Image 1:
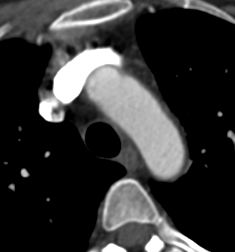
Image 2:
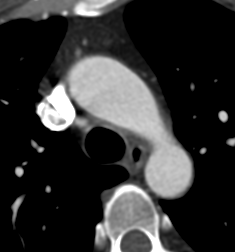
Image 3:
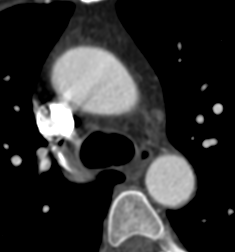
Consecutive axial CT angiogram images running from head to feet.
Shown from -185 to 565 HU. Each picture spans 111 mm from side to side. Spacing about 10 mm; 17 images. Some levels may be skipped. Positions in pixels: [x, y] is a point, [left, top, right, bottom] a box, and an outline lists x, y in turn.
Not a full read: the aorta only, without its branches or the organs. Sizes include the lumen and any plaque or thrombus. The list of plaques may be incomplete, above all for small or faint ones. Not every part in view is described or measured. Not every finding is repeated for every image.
Image 3. Ascending aorta outline [77, 47, 101, 48, 124, 67, 136, 89, 136, 101, 133, 106, 121, 113, 93, 113, 80, 107, 70, 107, 63, 100, 54, 87, 54, 64, 68, 50]: no aneurysm, dissection or stenosis, about 30 mm wide, cut at a slant. Descending aorta outline [163, 155, 183, 158, 193, 176, 193, 189, 180, 204, 162, 204, 148, 191, 147, 172, 151, 164]: normal, diameter about 23 mm.
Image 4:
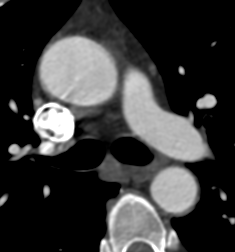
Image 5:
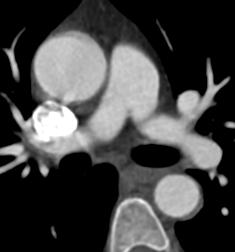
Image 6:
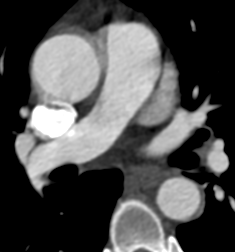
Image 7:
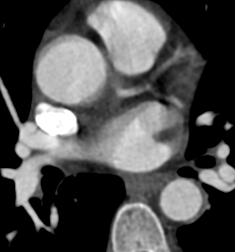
Image 5. Proximal ascending aorta outline [70, 31, 84, 34, 97, 44, 106, 62, 106, 74, 99, 88, 90, 97, 63, 103, 57, 97, 50, 97, 40, 86, 34, 73, 34, 60, 37, 51, 47, 40]: not aneurysmal, dissected or narrowed, 34 x 33 mm. Descending aorta outline [167, 175, 184, 175, 197, 185, 197, 204, 191, 211, 180, 217, 165, 214, 155, 202, 155, 188]: normal, 21 x 20 mm.
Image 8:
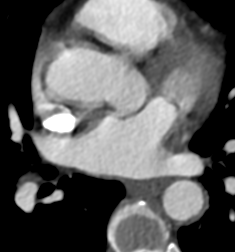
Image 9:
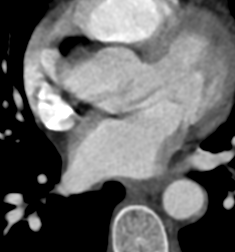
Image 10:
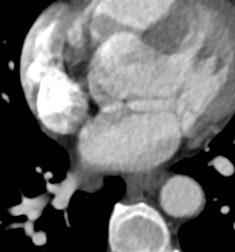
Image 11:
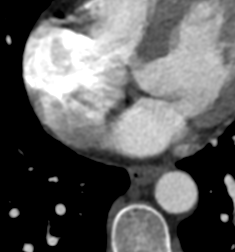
Image 10. Descending aorta outline [174, 177, 191, 179, 200, 190, 200, 204, 191, 214, 170, 214, 161, 204, 162, 187]: unremarkable, diameter about 19 mm.
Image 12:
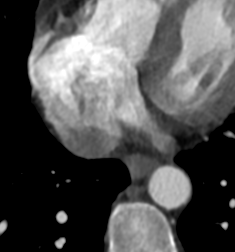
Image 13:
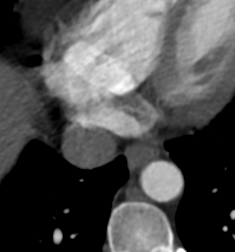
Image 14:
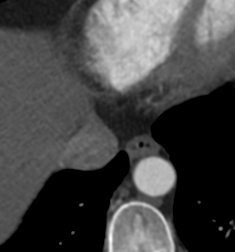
Image 13. Descending aorta outline [153, 162, 167, 162, 180, 173, 180, 191, 168, 200, 152, 198, 142, 186, 142, 173]: normal, measuring 20 by 18 mm.
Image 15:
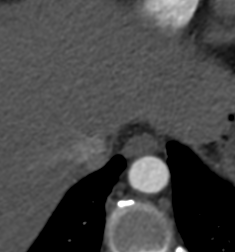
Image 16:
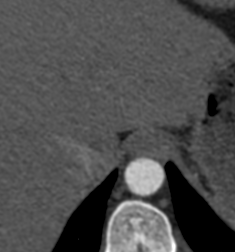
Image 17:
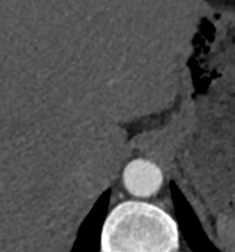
Image 17. Aorta outline [134, 159, 151, 162, 160, 170, 161, 183, 158, 189, 148, 196, 136, 196, 125, 187, 124, 169]: normal, about 18 mm across.
Summary:
Borderline calibre of the ascending aorta, seen on image 4. No dissection or stenosis on these images.